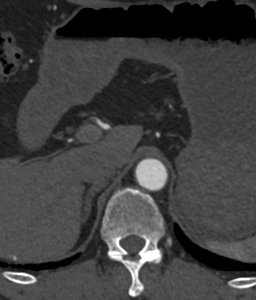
Axial CT angiogram image of the aorta.
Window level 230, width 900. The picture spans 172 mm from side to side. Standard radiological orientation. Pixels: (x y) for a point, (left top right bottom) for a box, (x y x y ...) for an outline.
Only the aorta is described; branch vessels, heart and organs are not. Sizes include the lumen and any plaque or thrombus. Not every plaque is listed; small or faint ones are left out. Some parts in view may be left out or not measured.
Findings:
Aorta outline (144 159 156 159 164 166 166 170 166 179 159 189 148 189 142 186 137 180 136 168): single lumen, without aneurysm or stenosis, about 21 mm across.
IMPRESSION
No aneurysm, dissection or stenosis here.